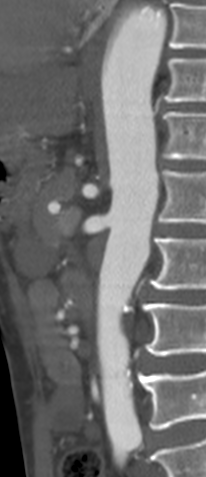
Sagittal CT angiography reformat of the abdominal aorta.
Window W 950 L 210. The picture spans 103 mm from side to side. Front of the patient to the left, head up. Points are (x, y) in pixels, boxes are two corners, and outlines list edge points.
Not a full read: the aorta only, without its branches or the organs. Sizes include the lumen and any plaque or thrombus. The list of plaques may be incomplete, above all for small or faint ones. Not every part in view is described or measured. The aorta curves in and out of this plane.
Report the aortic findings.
Aorta from the descending thoracic part to the abdominal part: outline (143, 6) (158, 9) (164, 19) (148, 99) (156, 195) (147, 254) (124, 302) (132, 310) (120, 317) (141, 438) (137, 448) (113, 450) (98, 308) (111, 233) (106, 217) (114, 200) (103, 60) (118, 24)
- finding: not aneurysmal, dissected or narrowed
- size: greatest width here about 25 mm
- wall calcification: (125, 308)